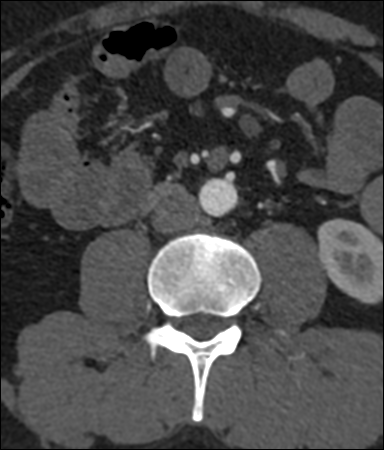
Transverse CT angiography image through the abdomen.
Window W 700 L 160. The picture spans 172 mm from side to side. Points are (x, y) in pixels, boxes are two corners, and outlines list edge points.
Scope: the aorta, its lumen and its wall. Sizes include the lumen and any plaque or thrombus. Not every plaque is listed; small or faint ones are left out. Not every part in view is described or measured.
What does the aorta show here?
Abdominal aorta outline (212, 180) (229, 182) (236, 194) (236, 201) (223, 213) (208, 213) (201, 204) (201, 189): not aneurysmal, dissected or narrowed, diameter about 16 mm.